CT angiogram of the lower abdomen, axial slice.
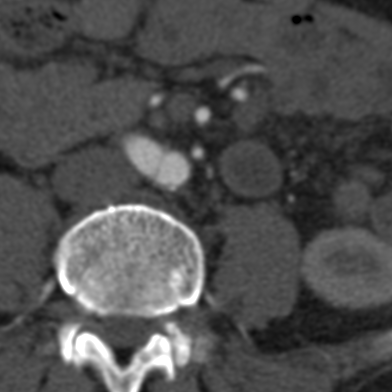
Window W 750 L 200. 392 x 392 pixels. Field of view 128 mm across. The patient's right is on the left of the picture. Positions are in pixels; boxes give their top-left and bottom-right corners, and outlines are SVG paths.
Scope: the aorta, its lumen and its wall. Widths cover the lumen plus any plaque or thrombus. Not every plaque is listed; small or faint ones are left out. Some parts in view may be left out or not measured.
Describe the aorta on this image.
[{"segment": "left iliac artery", "location": "(x=170, y=169)", "finding": "no dissection or stenosis seen"}]